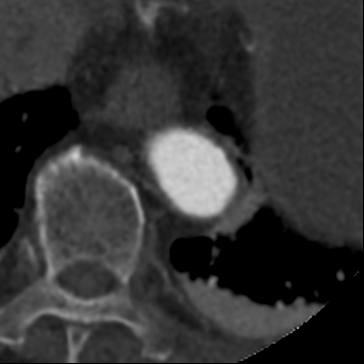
Axial CT angiogram image of the chest.
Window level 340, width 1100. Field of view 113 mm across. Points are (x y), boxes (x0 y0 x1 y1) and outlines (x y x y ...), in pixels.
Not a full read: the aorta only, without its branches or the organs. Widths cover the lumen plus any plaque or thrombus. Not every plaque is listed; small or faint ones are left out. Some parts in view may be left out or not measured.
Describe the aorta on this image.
Descending aorta: outline (171 127 210 138 225 151 225 158 234 169 234 190 218 215 195 217 179 212 160 189 149 165 147 143)
- finding: no aneurysm, dissection or stenosis
- size: about 23 mm wide, cut at a slant
- lumen: about 640 HU